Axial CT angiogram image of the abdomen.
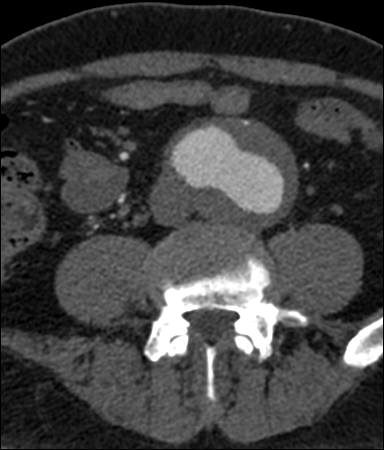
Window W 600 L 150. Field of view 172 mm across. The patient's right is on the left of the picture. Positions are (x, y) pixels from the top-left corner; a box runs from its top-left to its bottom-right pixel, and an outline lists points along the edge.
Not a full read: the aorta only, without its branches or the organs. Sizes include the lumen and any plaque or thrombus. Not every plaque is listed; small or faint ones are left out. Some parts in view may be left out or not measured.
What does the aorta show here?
Abdominal aorta (162, 116)-(306, 227): aneurysmal dilatation, short axis about 47 mm (oblique cut). Patent lumen: outline (210, 126) (225, 132) (241, 152) (263, 158) (276, 168) (282, 178) (282, 193) (281, 200) (274, 210) (255, 212) (243, 208) (217, 186) (191, 185) (186, 176) (176, 170) (172, 159) (173, 151) (177, 149) (176, 145) (186, 135), about 230 HU. Non-calcified plaque or thrombus: (260, 142), nearly circumferential.